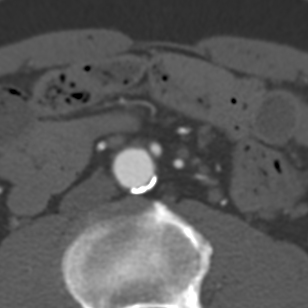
CT angiography of the abdomen, axial slice.
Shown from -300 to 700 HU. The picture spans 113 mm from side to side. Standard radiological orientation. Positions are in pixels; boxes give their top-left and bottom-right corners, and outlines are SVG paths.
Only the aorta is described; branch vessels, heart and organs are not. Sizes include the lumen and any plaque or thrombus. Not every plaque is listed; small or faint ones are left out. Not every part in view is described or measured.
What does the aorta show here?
Abdominal aorta x1=114 y1=148 x2=155 y2=194: no aneurysm, dissection or stenosis, 18 x 15 mm. Lumen: (x=132, y=166). Wall calcification: (x=141, y=189), on the left posterior side.